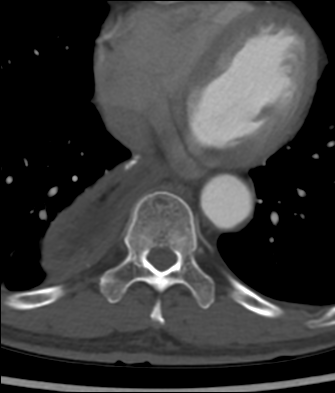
CT angiography of the chest, axial slice.
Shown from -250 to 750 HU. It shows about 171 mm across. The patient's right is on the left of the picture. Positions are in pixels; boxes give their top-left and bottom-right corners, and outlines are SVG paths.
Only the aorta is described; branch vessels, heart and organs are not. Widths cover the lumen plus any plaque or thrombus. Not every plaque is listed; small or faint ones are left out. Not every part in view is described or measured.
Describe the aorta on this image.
[{"segment": "descending thoracic aorta", "location": "outline M219 176L235 177L247 188L251 196V208L248 214L231 227L217 226L202 209L204 186L212 178Z", "finding": "not aneurysmal, dissected or narrowed", "size": "27 x 25 mm", "patent lumen": "near 420 HU"}]